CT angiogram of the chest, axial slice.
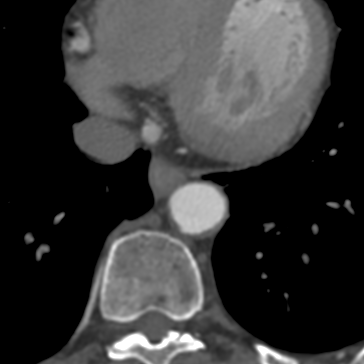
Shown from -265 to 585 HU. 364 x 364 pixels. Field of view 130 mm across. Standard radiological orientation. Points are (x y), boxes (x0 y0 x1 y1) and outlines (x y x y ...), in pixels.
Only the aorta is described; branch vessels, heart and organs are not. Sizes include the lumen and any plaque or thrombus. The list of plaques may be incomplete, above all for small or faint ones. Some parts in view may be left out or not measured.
FINDINGS
Descending thoracic aorta (170 184 225 233): not aneurysmal, dissected or narrowed, 21 x 18 mm. Patent lumen: about 370 HU.
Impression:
No aneurysm, dissection or stenosis here.